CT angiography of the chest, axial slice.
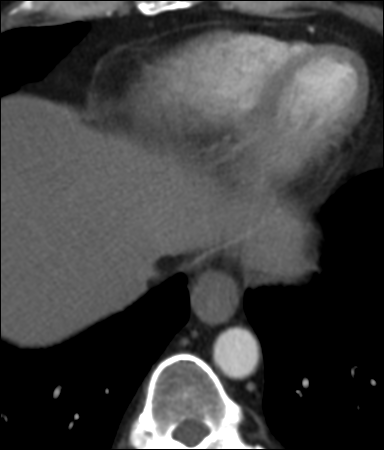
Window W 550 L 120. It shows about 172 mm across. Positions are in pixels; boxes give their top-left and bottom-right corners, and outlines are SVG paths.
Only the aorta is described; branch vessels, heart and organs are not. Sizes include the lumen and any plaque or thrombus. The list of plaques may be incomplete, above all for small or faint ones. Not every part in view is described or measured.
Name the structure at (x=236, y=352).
Contrast-filled lumen of the descending thoracic aorta.
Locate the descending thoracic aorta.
x1=215 y1=329 x2=257 y2=377.
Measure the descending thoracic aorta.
About 20 mm across.
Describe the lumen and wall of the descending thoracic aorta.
Contrast-filled lumen: near 250 HU.
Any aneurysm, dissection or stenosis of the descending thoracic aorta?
Not aneurysmal, dissected or narrowed.